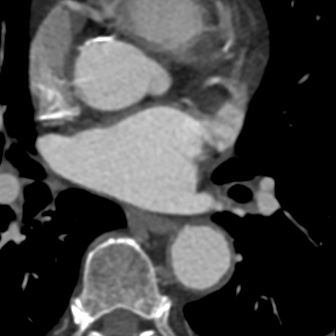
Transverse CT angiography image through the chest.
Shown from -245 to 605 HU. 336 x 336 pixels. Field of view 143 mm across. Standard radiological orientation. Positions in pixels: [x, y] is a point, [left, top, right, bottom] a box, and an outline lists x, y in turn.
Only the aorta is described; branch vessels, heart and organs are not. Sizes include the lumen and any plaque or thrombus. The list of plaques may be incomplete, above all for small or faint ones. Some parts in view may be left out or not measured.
Findings:
Proximal ascending aorta outline [103, 32, 115, 32, 123, 42, 137, 48, 164, 70, 164, 77, 150, 91, 121, 109, 97, 109, 87, 104, 74, 88, 75, 61, 79, 56, 79, 45, 88, 37]: borderline calibre; not dissected or narrowed, measuring 37 by 32 mm. Wall calcification: [100, 39], along the anterior wall.
Descending thoracic aorta outline [194, 222, 219, 226, 231, 238, 236, 251, 236, 263, 231, 276, 220, 287, 207, 292, 194, 292, 181, 287, 170, 276, 165, 263, 165, 251, 170, 238, 182, 226]: no aneurysm, dissection or stenosis, diameter about 30 mm. Lumen: [200, 257]. Non-calcified plaque or thrombus: outline [172, 236, 174, 241, 169, 249, 172, 267, 170, 272, 165, 263, 165, 251], on the right side; outline [226, 233, 234, 244, 236, 263, 231, 276, 220, 287, 209, 290, 230, 266, 229, 244, 224, 238], on the left side.
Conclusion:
Borderline calibre of the proximal ascending aorta. Calcified and non-calcified wall material.